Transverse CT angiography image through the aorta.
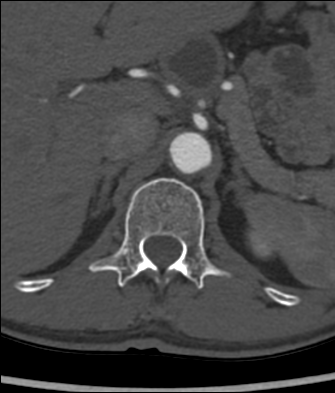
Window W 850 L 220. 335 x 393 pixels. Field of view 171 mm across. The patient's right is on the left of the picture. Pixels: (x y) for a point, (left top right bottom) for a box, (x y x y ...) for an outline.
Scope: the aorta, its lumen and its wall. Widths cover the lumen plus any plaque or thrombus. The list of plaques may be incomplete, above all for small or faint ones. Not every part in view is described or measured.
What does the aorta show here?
Aorta: (170 132 210 172)
- finding: no aneurysm, dissection or stenosis
- size: 21 x 20 mm
- patent lumen: about 410 HU